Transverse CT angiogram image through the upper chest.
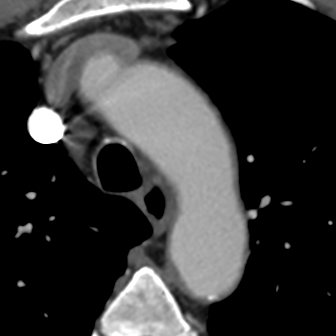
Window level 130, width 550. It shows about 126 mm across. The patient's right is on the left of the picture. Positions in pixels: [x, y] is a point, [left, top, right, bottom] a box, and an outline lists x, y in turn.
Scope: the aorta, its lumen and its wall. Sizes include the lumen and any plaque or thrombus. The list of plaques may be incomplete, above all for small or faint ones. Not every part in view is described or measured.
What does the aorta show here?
Aortic arch outline [138, 65, 151, 65, 181, 79, 212, 114, 228, 149, 230, 187, 242, 221, 242, 248, 237, 274, 230, 287, 213, 300, 185, 291, 170, 275, 166, 265, 173, 230, 182, 212, 181, 191, 177, 183, 146, 150, 118, 130, 95, 101, 95, 94, 103, 86]: no aneurysm, dissection or stenosis, cut lengthwise, about 29 mm wide. Non-calcified plaque or thrombus: outline [168, 255, 190, 288, 188, 292, 170, 275, 166, 265].